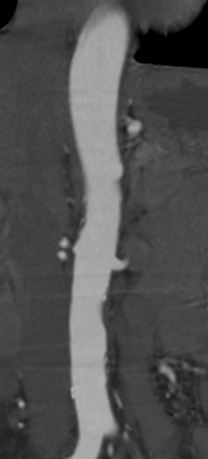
CT angiography of the abdomen, coronal view.
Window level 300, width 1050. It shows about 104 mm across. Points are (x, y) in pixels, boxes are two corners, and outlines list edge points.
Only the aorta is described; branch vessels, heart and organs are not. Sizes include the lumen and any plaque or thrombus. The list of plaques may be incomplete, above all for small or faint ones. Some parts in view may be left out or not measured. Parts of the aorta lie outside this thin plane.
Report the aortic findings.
Aorta from the descending thoracic part to the abdominal part (70, 13)-(125, 439): not aneurysmal, dissected or narrowed, greatest width here about 24 mm.